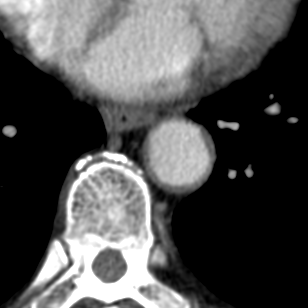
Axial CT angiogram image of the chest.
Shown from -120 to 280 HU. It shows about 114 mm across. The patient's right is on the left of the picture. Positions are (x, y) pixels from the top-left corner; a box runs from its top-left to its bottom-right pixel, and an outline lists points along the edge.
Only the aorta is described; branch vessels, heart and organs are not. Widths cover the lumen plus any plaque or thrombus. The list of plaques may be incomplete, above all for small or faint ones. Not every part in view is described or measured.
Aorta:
Descending thoracic aorta (144, 119)-(214, 190): single lumen, without aneurysm or stenosis, diameter about 27 mm. Lumen: (178, 154). Non-calcified plaque or thrombus: (149, 167), on the right posterior side; (209, 144), on the left side.
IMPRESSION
No aneurysm, dissection or stenosis here. Atherosclerosis, with non-calcified plaque or thrombus.